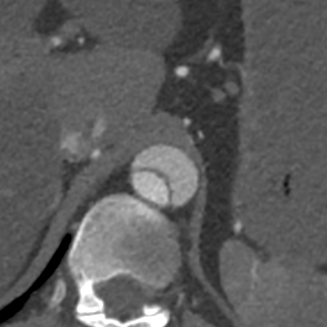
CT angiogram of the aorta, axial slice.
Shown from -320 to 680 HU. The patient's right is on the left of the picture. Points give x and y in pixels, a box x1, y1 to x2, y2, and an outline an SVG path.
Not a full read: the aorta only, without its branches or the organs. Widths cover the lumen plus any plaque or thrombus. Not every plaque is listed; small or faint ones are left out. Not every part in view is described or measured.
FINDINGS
Aorta outline M152 146L178 149L194 165L196 189L180 205H158L138 194L133 187L135 158Z: dissection. True lumen: (x=150, y=188), along the right posterior wall, about 390 HU. False lumen: (x=178, y=169), along the left anterior wall, about 290 HU.
Summary:
Dissection of the aorta.